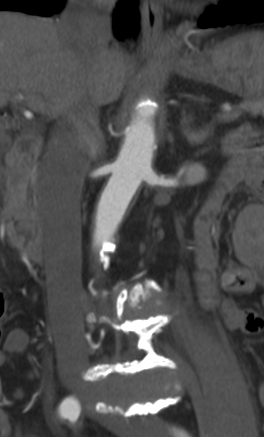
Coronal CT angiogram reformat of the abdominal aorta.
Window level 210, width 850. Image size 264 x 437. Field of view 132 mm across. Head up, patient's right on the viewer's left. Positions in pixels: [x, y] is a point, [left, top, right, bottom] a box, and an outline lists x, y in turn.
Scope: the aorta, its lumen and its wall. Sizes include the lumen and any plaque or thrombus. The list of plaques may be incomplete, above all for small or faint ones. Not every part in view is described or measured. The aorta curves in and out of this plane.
FINDINGS
Abdominal aorta outline [144, 93, 155, 93, 162, 105, 156, 121, 163, 136, 151, 163, 155, 176, 142, 188, 120, 225, 116, 252, 107, 263, 107, 279, 93, 280, 90, 219, 108, 177, 105, 167, 117, 158, 123, 127, 132, 121, 131, 105]: not aneurysmal, dissected or narrowed, only partly in this plane. Contrast-filled lumen: [133, 164]. Non-calcified plaque or thrombus: [98, 276]; [131, 205]; [159, 134]. Calcified plaque: [109, 246]; [149, 102].
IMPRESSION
No aneurysm, dissection or stenosis here. Atherosclerosis, with calcified and non-calcified wall material.